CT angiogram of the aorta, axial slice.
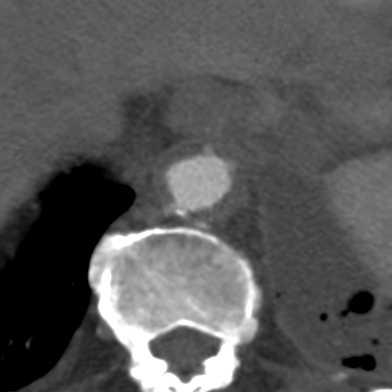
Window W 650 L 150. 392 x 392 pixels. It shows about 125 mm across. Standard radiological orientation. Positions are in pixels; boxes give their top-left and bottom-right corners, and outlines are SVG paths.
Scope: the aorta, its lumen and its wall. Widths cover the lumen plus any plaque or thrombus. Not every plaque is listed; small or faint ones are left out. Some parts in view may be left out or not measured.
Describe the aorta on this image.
Aorta: x1=157 y1=137 x2=247 y2=226
- finding: non-enhancing thickening of the wall that narrows the lumen
- size: about 29 mm across
- contrast-filled lumen: (x=199, y=182), taking 40% of the vessel's area, about 250 HU
- wall thickening: (x=227, y=204), nearly circumferential